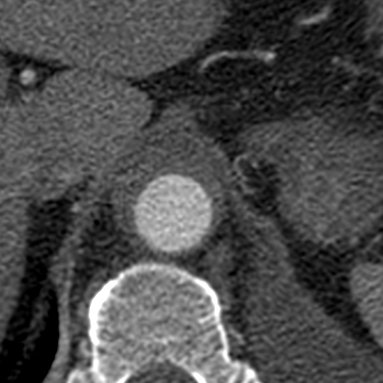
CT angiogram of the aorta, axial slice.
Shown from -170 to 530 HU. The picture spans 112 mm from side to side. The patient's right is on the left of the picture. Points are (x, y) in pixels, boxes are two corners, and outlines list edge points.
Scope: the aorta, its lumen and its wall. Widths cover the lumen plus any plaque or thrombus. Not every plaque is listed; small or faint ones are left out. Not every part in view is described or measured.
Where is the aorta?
(116, 149)-(223, 251).
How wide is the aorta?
About 31 mm across.
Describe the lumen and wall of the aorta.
True lumen: (177, 200), near 300 HU. False lumen: (148, 168), along the anterior wall, near 60 HU.
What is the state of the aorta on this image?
Dissection, with two lumens.